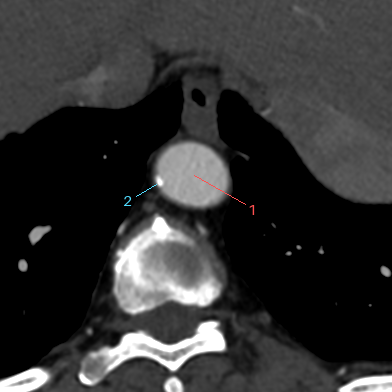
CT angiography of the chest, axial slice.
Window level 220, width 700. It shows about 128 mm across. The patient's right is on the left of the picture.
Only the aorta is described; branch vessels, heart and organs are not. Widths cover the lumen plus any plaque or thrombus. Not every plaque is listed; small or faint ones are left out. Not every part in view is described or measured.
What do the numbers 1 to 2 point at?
1. Patent lumen of the descending thoracic aorta.
2. Calcified plaque in the descending thoracic aorta.
No aneurysm, dissection or stenosis here. Atherosclerosis, with calcified plaque.